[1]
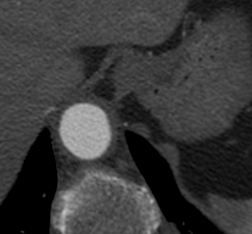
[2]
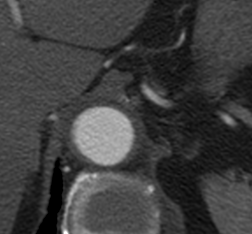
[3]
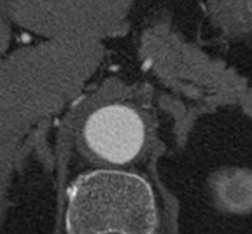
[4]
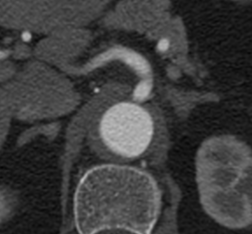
Axial CT angiogram series of the aorta from top to bottom.
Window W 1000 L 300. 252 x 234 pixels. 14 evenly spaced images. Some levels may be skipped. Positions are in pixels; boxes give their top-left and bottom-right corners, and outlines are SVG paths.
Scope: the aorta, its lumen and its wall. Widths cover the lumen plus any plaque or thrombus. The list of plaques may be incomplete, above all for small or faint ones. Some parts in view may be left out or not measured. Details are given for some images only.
Image 1. Aorta outline M76 101L98 103L113 118V142L98 157H71L57 145L54 137L57 114L66 105Z: non-enhancing thickening of the wall. Patent lumen: (x=85, y=130), 75% of the cross-section. Wall thickening: (x=59, y=139), along the right wall; (x=111, y=125), on the left side.
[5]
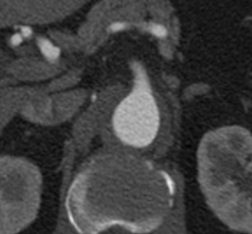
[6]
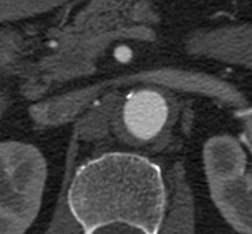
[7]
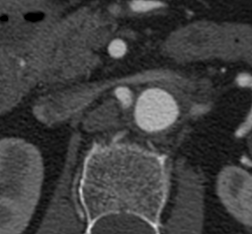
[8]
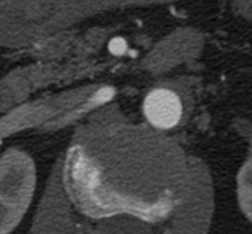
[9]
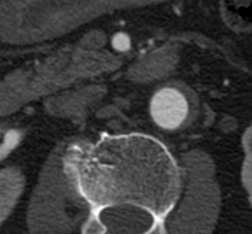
Image 7. Abdominal aorta outline M147 89L164 91L176 105L178 112L174 120L164 128L145 130L138 124L135 101Z: no aneurysm, dissection or stenosis.
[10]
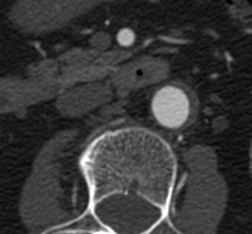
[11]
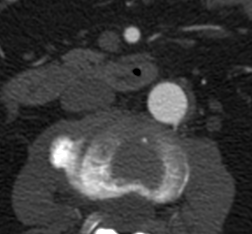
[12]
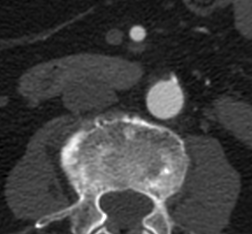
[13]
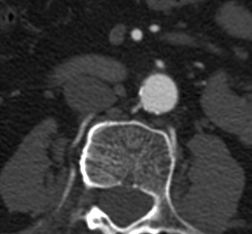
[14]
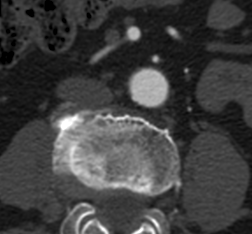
Image 14. Abdominal aorta outline M142 70L158 71L167 84L164 100L156 106L140 104L133 100L131 95V81Z: no aneurysm, dissection or stenosis.
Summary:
Non-enhancing wall thickening of the aorta, seen on image 1. Calcified plaque and non-calcified plaque or thrombus.